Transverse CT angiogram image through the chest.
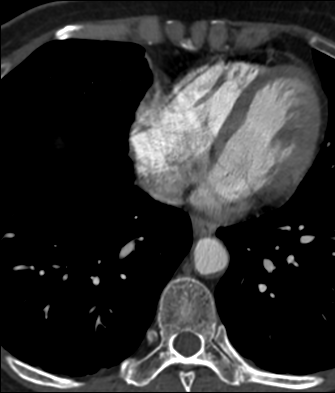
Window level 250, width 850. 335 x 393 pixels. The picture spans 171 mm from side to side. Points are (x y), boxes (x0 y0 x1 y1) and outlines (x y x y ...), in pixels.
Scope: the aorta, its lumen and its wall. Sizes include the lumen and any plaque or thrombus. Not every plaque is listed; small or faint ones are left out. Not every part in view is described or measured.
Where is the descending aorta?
(190 238 228 277).
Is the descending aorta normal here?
Single lumen, without aneurysm or stenosis.
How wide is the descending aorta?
About 20 mm across.
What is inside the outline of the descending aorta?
Patent lumen: outline (215 241 226 253 226 264 222 269 211 273 201 273 195 267 194 252 200 242 205 248 208 242 212 245).